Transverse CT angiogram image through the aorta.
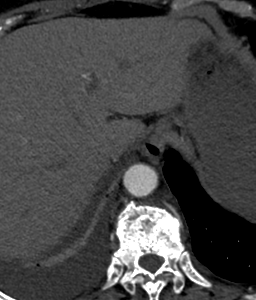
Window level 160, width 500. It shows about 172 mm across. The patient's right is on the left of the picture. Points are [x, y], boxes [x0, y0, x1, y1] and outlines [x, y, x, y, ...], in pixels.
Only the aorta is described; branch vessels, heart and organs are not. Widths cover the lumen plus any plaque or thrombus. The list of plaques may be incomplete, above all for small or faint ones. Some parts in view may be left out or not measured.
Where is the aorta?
Outline [135, 165, 148, 167, 156, 176, 154, 187, 146, 194, 130, 195, 123, 187, 126, 173].
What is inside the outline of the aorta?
Patent lumen: near 240 HU.
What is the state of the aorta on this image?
Single lumen, without aneurysm or stenosis.
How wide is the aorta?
23 x 20 mm.